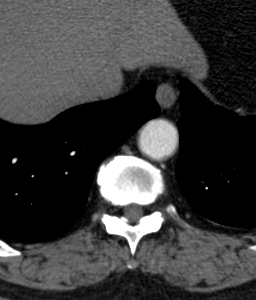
Transverse CT angiography image through the chest.
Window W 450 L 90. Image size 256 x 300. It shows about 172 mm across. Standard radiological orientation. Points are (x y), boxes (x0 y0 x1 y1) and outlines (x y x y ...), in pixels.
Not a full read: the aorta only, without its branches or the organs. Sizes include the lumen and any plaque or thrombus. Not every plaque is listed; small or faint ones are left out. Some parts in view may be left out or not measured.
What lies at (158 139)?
Lumen of the descending aorta.
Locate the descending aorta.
(140 120 176 158).
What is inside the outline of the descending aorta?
Lumen: about 220 HU.
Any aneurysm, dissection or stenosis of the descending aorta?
Single lumen, without aneurysm or stenosis.
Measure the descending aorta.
Diameter about 26 mm.